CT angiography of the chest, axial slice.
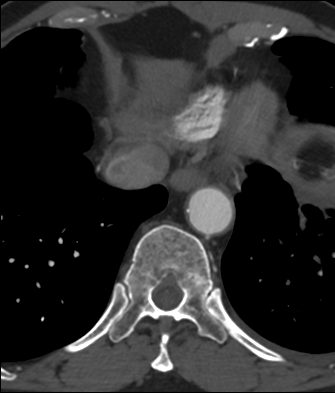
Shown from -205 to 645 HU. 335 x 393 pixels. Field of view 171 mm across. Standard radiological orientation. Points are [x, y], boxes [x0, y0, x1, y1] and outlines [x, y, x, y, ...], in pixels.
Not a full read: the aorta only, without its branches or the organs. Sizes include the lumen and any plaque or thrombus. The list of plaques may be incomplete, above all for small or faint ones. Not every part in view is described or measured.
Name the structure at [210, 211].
Patent lumen of the descending aorta.
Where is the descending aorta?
Outline [202, 189, 219, 190, 230, 201, 231, 218, 227, 226, 220, 231, 203, 232, 198, 230, 186, 215, 187, 200].
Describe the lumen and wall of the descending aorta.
Patent lumen: about 350 HU.
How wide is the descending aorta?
Measuring 24 by 22 mm.
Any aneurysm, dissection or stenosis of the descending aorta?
Single lumen, without aneurysm or stenosis.